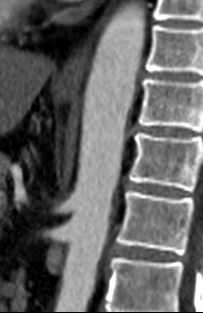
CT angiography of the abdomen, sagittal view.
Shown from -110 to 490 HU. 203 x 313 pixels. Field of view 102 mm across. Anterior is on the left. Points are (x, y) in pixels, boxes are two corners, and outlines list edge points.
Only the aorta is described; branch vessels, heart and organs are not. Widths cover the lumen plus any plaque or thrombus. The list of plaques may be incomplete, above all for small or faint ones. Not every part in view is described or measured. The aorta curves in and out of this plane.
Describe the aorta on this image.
Aorta from the descending thoracic part to the abdominal part outline (116, 5) (143, 6) (143, 39) (105, 240) (95, 265) (99, 274) (84, 311) (53, 311) (70, 249) (68, 222) (74, 214) (72, 193) (81, 169) (86, 78) (92, 73) (109, 23) (126, 9): no aneurysm, dissection or stenosis, greatest width here about 23 mm. Non-calcified wall material: (58, 291), about 40 HU.